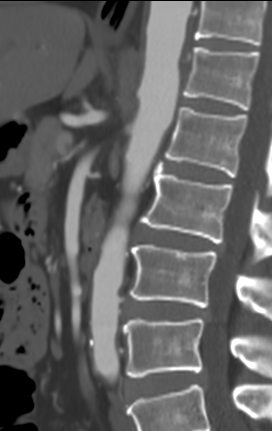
CT angiogram of the abdomen, sagittal view.
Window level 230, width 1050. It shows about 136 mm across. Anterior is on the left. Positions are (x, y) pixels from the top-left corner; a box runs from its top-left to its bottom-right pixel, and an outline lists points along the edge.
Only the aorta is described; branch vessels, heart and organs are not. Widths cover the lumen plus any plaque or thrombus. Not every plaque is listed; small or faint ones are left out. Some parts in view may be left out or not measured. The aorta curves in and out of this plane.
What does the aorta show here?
Aorta from the descending thoracic part to the abdominal part: outline (145, 1) (192, 1) (196, 17) (174, 116) (134, 198) (131, 243) (125, 248) (128, 274) (119, 287) (122, 359) (115, 377) (104, 377) (89, 359) (89, 301) (109, 218) (124, 200) (127, 128) (139, 107)
- finding: not aneurysmal, dissected or narrowed
- size: greatest width here about 25 mm
- non-calcified plaque or thrombus: (111, 224); (144, 20); (183, 64)